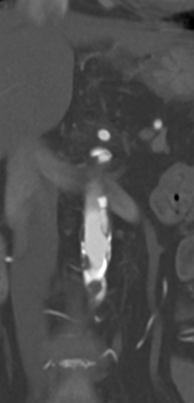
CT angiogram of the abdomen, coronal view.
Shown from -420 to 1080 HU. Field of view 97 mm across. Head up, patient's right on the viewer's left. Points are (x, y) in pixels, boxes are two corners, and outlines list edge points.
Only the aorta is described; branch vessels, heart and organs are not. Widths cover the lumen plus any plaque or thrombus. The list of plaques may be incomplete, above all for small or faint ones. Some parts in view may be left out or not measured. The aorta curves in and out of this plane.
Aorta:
Abdominal aorta (80, 195)-(110, 283): not aneurysmal, dissected or narrowed, greatest width here about 14 mm. Patent lumen: (96, 225). Wall calcification: (102, 202); (102, 269).
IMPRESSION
No aneurysm, dissection or stenosis here. Atherosclerosis, with calcified plaque.